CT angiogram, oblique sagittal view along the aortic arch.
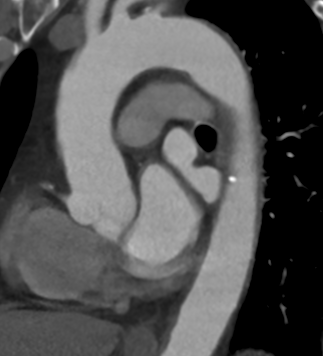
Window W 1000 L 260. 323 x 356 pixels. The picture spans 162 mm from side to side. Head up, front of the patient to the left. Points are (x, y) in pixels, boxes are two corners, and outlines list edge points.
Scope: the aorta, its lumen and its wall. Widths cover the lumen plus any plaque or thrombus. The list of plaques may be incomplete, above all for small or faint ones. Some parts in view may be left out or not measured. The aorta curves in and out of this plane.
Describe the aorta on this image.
Aorta from the ascending part to the descending thoracic part outline (158, 14) (194, 19) (217, 33) (247, 81) (254, 247) (239, 301) (210, 355) (162, 353) (209, 248) (227, 175) (234, 171) (232, 108) (181, 69) (156, 65) (131, 78) (115, 101) (110, 133) (133, 195) (70, 195) (57, 139) (60, 84) (87, 42) (85, 28) (102, 31) (116, 21): single lumen, without aneurysm or stenosis, up to about 29 mm wide on this picture. Wall calcification: (230, 178).